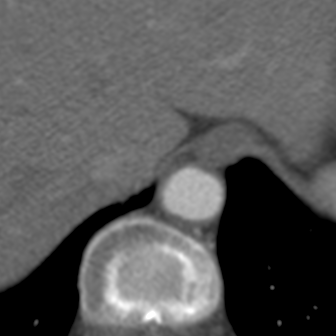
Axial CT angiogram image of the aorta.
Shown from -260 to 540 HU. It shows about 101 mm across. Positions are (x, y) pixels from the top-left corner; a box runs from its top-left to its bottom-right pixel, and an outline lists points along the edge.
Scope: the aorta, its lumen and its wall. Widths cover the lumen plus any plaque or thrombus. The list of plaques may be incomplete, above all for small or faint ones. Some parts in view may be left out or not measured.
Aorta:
Aorta (158, 162)-(226, 230): no aneurysm, dissection or stenosis, diameter about 21 mm. Patent lumen: outline (186, 168) (210, 175) (220, 185) (221, 199) (210, 216) (188, 218) (165, 204) (167, 185). Non-calcified plaque or thrombus: outline (165, 207) (187, 219) (212, 217) (214, 221) (199, 230) (186, 230) (163, 213), on the posterior side; (206, 169), on the left anterior side.
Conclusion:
No aneurysm, dissection or stenosis here. Atherosclerosis, with non-calcified plaque or thrombus.